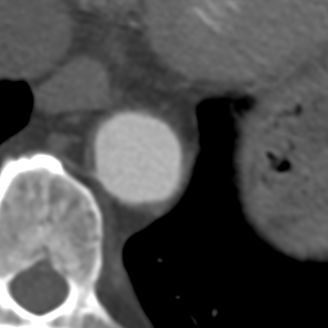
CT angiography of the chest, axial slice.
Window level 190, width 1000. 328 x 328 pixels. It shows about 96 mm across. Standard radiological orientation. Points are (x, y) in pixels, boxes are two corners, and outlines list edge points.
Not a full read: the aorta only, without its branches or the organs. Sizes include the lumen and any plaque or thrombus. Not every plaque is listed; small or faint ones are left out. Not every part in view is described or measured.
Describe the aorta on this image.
Descending thoracic aorta (96, 112)-(180, 203): single lumen, without aneurysm or stenosis, measuring 28 by 25 mm.